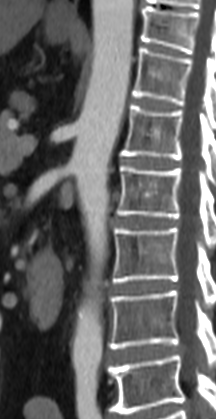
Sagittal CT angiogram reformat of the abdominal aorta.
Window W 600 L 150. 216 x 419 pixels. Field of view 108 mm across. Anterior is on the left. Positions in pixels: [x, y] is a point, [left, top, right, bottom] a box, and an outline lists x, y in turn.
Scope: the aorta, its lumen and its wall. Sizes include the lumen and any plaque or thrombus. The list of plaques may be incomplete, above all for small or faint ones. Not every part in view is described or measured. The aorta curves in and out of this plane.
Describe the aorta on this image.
Aorta from the descending thoracic part to the abdominal part: outline [93, 0, 133, 0, 133, 12, 129, 82, 106, 164, 105, 243, 97, 277, 101, 284, 102, 350, 98, 365, 75, 365, 73, 342, 79, 301, 86, 294, 86, 284, 92, 283, 95, 273, 86, 212, 72, 165, 76, 143, 73, 134, 92, 74]
- finding: no aneurysm, dissection or stenosis
- size: up to about 20 mm wide on this picture
- non-calcified wall material: outline [87, 284, 92, 284, 94, 288, 100, 284, 101, 295, 89, 298, 83, 306, 80, 306, 79, 301, 86, 294], near 100 HU